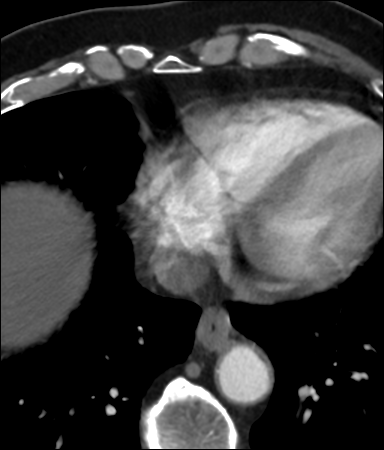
CT angiography of the chest, axial slice.
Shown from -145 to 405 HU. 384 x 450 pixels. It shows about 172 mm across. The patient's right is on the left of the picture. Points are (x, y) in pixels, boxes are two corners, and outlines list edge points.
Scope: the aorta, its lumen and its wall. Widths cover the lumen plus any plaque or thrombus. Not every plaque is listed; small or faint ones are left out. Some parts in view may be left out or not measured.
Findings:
Descending thoracic aorta (218, 347)-(275, 407): not aneurysmal, dissected or narrowed, diameter about 26 mm. Patent lumen: (242, 377), about 280 HU. Non-calcified wall material: outline (270, 366) (275, 372) (275, 384) (263, 402) (252, 407) (240, 407) (228, 401) (228, 398) (236, 401) (253, 401) (258, 398) (267, 389) (267, 367), along the left posterior wall, near 70 HU.
Impression:
No aneurysm, dissection or stenosis here. Atherosclerosis, with non-calcified plaque or thrombus.